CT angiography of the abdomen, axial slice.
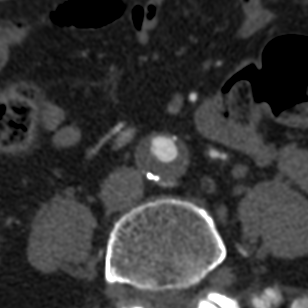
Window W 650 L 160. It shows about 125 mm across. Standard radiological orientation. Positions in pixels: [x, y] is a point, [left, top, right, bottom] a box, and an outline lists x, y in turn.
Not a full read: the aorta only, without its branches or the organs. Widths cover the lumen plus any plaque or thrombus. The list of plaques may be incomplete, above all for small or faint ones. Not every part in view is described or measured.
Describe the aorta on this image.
Abdominal aorta: outline [152, 133, 171, 133, 186, 148, 186, 165, 171, 180, 149, 180, 137, 165, 137, 148]
- finding: narrowed lumen (stenosis)
- size: about 20 mm across
- lumen: outline [157, 136, 171, 138, 176, 147, 176, 156, 172, 160, 164, 162, 150, 150, 152, 140], on the anterior side, taking 25% of the vessel's area
- non-calcified plaque or thrombus: [153, 165], about 40 HU
- calcified plaque: [150, 176], on the posterior side